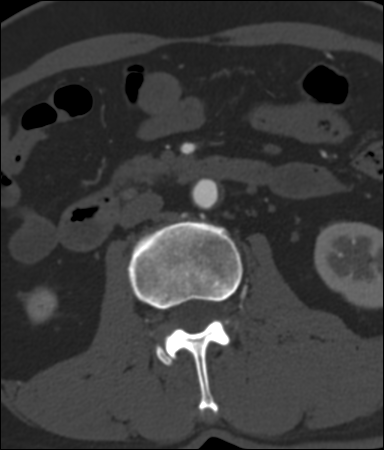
CT angiography of the abdomen, axial slice.
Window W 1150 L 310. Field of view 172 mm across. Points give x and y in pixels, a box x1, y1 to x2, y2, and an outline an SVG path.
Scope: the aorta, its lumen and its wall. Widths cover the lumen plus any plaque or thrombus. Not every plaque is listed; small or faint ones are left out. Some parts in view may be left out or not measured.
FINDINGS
Abdominal aorta outline M201 180H210L221 186V197L210 206H200L194 199V187Z: not aneurysmal, dissected or narrowed, 13 x 12 mm.
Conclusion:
No aneurysm, dissection or stenosis here.